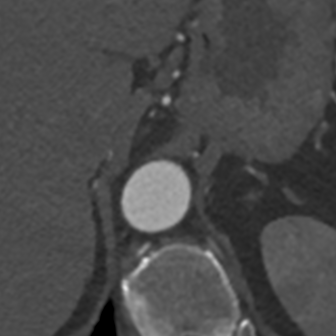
Axial CT angiogram image of the aorta.
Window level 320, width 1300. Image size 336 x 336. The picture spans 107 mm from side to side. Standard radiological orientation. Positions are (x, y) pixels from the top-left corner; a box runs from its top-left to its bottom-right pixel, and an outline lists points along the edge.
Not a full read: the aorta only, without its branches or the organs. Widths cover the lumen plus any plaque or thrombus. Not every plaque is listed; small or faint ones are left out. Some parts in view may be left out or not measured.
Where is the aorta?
(123, 163)-(189, 229).
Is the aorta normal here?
Not aneurysmal, dissected or narrowed.
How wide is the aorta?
Measuring 23 by 20 mm.
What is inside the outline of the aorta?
Patent lumen: about 470 HU.